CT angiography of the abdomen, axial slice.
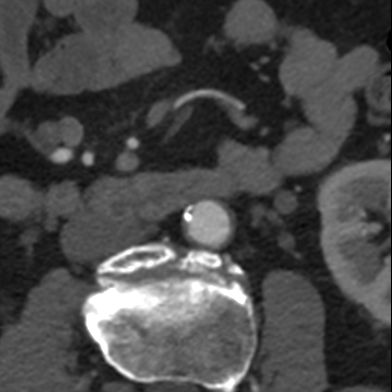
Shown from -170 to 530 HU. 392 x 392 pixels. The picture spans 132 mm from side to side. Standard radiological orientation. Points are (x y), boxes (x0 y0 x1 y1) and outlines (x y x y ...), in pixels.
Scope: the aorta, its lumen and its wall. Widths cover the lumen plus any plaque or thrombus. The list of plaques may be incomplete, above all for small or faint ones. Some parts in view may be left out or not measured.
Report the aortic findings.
Abdominal aorta: (185 202 227 241)
- finding: not aneurysmal, dissected or narrowed
- size: 15 x 13 mm
- patent lumen: near 270 HU
- calcified plaque: (187 216), along the right wall